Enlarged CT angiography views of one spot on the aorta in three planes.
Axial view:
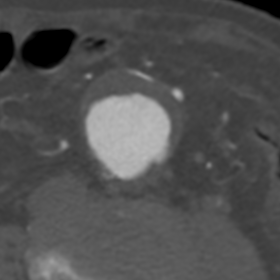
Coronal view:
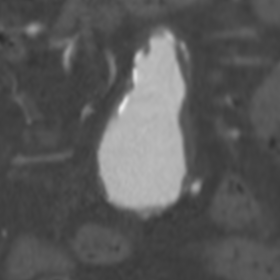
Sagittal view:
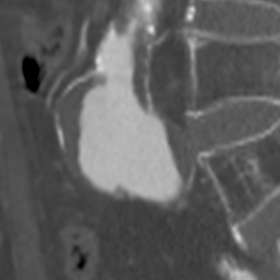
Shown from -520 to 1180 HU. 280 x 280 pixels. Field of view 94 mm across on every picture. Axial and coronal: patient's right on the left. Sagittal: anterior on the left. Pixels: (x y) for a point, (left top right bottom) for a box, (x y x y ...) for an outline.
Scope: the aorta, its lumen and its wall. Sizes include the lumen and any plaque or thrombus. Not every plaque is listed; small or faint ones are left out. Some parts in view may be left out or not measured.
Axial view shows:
Abdominal aorta outline (120 71 146 73 172 91 178 103 178 132 170 154 144 184 110 190 94 166 94 152 82 126 82 101 98 79): aneurysm, measuring 40 by 32 mm. Contrast-filled lumen: outline (132 93 154 99 164 109 170 121 168 146 160 162 150 162 132 178 120 178 112 174 92 150 86 134 86 117 96 101), about 670 HU. Non-calcified plaque or thrombus: outline (110 73 116 73 118 77 136 77 146 83 155 78 172 91 178 103 178 132 174 145 169 144 169 115 154 98 140 92 106 96 96 100 87 114 82 113 82 101 88 89), along the anterior wall; outline (95 159 120 179 136 177 150 163 156 164 156 170 140 186 116 188 98 174), along the posterior wall.
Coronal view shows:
Abdominal aorta outline (150 27 169 27 188 47 192 77 186 84 188 96 180 104 194 136 194 163 190 182 171 205 158 212 125 212 107 201 96 161 101 136 117 104 113 99 127 93 133 50): aneurysmal dilatation, greatest width here about 32 mm. Non-calcified plaque or thrombus: (187 76); (188 138). Calcified plaque: (122 107); (135 76).
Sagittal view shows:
Abdominal aorta outline (137 0 158 0 162 5 156 11 158 35 150 52 148 84 158 118 177 126 190 146 194 176 181 200 135 200 76 178 57 132 57 101 67 95 72 78 95 73 97 45 109 19 122 7 134 7): aneurysmal dilatation, greatest width here about 34 mm. Contrast-filled lumen: (123 146). Non-calcified plaque or thrombus: (72 106); (140 46). Calcified plaque: (99 60); (151 29).
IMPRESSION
Aneurysm of the abdominal aorta. Calcified plaque and non-calcified plaque or thrombus.